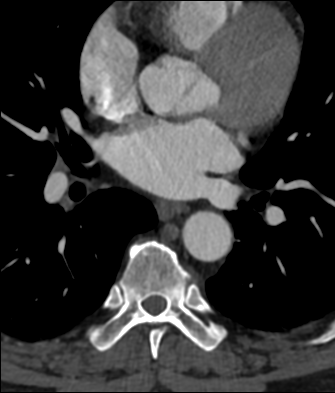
Axial CT angiogram image of the chest.
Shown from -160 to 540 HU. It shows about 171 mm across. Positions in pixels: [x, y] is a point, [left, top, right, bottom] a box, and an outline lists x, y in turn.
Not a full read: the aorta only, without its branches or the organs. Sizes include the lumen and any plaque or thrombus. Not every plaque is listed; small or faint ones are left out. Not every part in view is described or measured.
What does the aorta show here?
Proximal ascending aorta [140, 58, 218, 113]: single lumen, without aneurysm or stenosis, short axis about 28 mm (oblique cut).
Descending aorta [185, 212, 230, 260]: unremarkable, diameter about 24 mm. Patent lumen: near 280 HU.